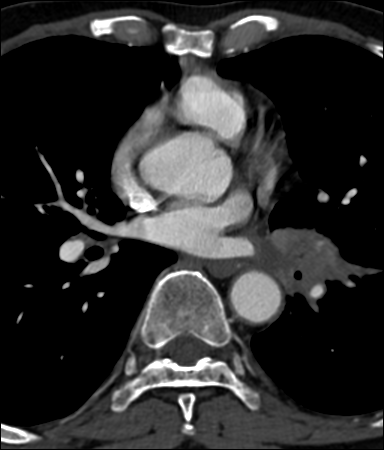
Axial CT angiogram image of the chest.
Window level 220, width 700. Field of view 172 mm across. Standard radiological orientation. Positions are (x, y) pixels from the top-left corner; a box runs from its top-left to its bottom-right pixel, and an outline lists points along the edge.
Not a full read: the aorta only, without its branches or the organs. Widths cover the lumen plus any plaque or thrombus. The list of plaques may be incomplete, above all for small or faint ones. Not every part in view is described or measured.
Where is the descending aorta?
Outline (250, 272) (267, 276) (279, 291) (279, 304) (276, 310) (268, 318) (260, 321) (249, 320) (240, 315) (231, 300) (237, 279).
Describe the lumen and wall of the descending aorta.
Contrast-filled lumen: near 330 HU.
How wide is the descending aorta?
About 22 mm across.
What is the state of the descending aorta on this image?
Not aneurysmal, dissected or narrowed.